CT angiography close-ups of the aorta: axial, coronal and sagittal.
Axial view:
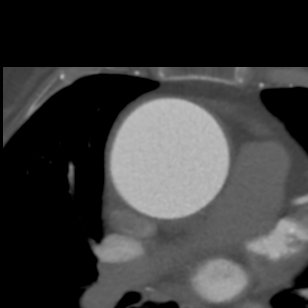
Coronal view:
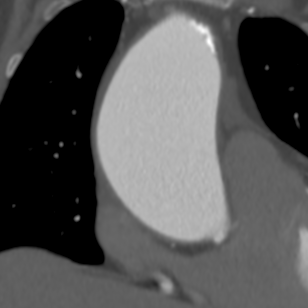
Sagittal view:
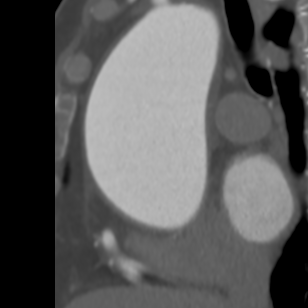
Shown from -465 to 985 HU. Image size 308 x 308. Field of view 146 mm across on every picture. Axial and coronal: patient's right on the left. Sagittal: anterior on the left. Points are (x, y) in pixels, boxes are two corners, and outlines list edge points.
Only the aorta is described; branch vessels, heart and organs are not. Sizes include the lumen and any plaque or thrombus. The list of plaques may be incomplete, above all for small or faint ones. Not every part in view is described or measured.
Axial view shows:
Ascending aorta outline (157, 98) (185, 99) (205, 109) (219, 124) (228, 145) (228, 173) (218, 193) (204, 207) (184, 217) (157, 218) (137, 211) (123, 200) (110, 177) (109, 156) (117, 129) (126, 116) (139, 105): aneurysmal dilatation, measuring 58 by 57 mm.
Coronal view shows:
Ascending aorta outline (172, 10) (178, 10) (201, 21) (216, 36) (214, 41) (217, 49) (214, 53) (218, 57) (221, 86) (215, 118) (215, 148) (224, 186) (227, 214) (132, 214) (109, 184) (96, 150) (96, 124) (99, 110) (118, 65) (130, 47) (147, 32) (148, 28) (159, 23): aneurysmal, greatest width here about 56 mm. Wall calcification: (209, 42).
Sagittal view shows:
Ascending aorta outline (152, 0) (195, 0) (172, 3) (205, 7) (211, 10) (218, 23) (218, 50) (205, 105) (207, 176) (199, 206) (114, 206) (96, 184) (88, 166) (84, 125) (91, 88) (112, 49) (154, 6): aneurysmal dilatation, up to about 58 mm wide on this picture.
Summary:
Aneurysm of the ascending aorta. Calcified plaque.